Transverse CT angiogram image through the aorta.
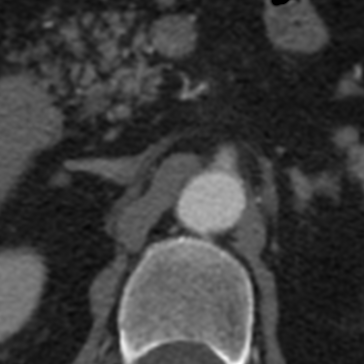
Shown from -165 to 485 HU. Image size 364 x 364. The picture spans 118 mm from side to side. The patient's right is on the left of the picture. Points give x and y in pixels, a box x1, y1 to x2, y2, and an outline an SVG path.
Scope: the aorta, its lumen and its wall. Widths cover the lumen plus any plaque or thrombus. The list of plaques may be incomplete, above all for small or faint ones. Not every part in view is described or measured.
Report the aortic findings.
Aorta outline M205 172H227L236 177L245 196L240 217L218 231H196L188 227L177 212V202L184 189L194 177Z: not aneurysmal, dissected or narrowed, 23 x 19 mm.